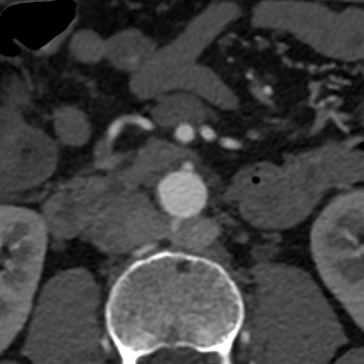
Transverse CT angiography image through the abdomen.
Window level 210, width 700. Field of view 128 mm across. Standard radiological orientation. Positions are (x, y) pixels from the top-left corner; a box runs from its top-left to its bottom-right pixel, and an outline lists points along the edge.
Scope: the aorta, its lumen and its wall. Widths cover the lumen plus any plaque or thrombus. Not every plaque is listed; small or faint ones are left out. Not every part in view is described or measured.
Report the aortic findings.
Abdominal aorta (160, 170)-(205, 217): normal, measuring 17 by 16 mm. Contrast-filled lumen: about 320 HU.